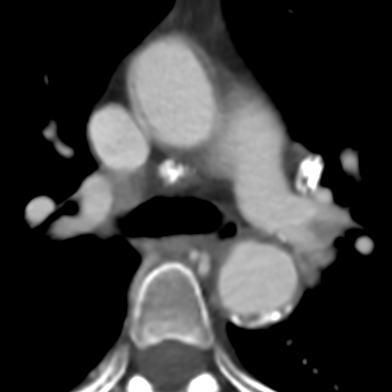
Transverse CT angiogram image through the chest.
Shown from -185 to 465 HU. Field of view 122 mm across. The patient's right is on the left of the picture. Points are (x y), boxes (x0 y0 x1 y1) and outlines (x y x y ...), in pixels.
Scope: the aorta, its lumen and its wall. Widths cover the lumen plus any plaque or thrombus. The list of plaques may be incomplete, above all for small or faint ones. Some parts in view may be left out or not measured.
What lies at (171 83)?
Lumen of the ascending aorta.
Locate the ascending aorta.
(134 41 221 145).
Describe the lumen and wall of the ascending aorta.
Lumen: near 290 HU.
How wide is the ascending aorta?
About 24 mm wide, cut at a slant.
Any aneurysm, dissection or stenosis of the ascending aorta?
Single lumen, without aneurysm or stenosis.
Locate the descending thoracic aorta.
(220 243 296 329).
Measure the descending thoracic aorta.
28 x 24 mm.
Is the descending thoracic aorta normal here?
Single lumen, without aneurysm or stenosis.
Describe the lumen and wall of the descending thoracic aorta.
Lumen: about 280 HU. Wall calcification: (275 316), on the posterior side.